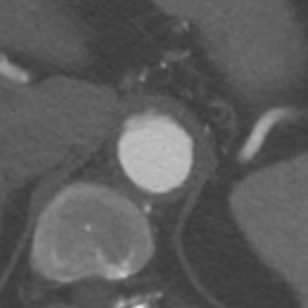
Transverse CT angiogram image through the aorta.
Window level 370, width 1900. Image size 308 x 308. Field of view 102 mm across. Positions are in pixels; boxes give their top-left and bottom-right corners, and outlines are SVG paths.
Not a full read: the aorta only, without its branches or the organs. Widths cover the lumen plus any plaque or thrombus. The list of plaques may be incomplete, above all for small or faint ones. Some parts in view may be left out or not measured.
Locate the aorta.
x1=109 y1=102 x2=196 y2=204.
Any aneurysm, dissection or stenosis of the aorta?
Mildly dilated; no dissection or stenosis.
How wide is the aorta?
Diameter about 32 mm.
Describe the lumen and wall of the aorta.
Contrast-filled lumen: outline M146 112L169 116L192 137L190 173L180 186L169 192L138 188L126 176L117 157V141L124 130V122L130 116Z. Non-calcified wall material: outline M142 102H159L173 108L185 124L153 111L130 115L123 122L116 152L111 153L109 135L115 121L128 108Z, on the anterior side; outline M114 162H118L125 176L142 191L159 195L181 187L186 180L190 185L169 202L146 204L132 198L119 185L113 171Z, along the posterior wall.